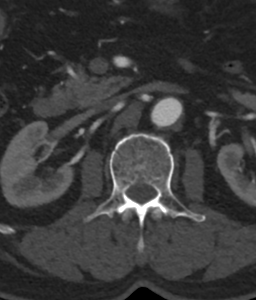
CT angiography of the abdomen, axial slice.
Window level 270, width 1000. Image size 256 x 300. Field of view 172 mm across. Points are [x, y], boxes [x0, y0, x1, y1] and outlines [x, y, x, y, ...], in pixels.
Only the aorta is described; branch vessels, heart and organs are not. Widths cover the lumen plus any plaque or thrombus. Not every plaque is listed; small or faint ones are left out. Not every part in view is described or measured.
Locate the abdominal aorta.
Outline [167, 98, 177, 100, 181, 105, 181, 112, 172, 123, 168, 125, 158, 125, 152, 120, 152, 112, 154, 107, 161, 100].
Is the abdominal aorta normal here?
Not aneurysmal, dissected or narrowed.
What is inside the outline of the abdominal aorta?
Lumen: near 420 HU.
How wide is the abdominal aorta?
About 17 mm wide, cut at a slant.